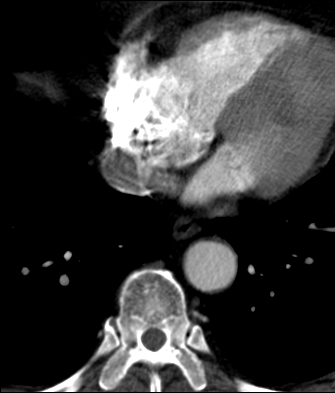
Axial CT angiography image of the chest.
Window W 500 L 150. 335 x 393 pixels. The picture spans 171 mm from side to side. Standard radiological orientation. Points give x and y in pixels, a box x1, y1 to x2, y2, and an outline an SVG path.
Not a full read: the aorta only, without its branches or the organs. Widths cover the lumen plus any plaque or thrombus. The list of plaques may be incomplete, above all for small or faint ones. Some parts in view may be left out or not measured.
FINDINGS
Descending aorta x1=186 y1=242 x2=235 y2=290: no aneurysm, dissection or stenosis, measuring 26 by 25 mm.
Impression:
No aneurysm, dissection or stenosis here.